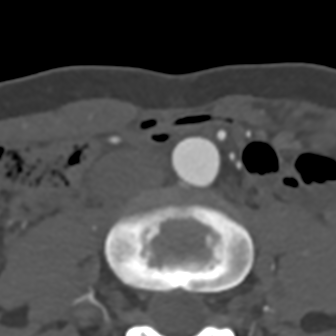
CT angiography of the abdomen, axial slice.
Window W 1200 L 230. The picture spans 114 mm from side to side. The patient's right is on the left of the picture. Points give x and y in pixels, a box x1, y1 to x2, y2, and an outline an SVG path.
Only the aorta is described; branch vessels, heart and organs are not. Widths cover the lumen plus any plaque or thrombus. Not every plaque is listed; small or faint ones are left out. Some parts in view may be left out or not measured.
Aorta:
Abdominal aorta x1=175 y1=138 x2=217 y2=183: not aneurysmal, dissected or narrowed, measuring 16 by 15 mm. Patent lumen: about 490 HU.
IMPRESSION
No aneurysm, dissection or stenosis here.